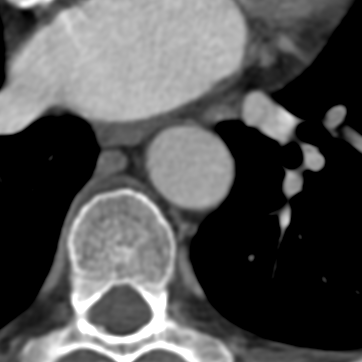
Transverse CT angiogram image through the chest.
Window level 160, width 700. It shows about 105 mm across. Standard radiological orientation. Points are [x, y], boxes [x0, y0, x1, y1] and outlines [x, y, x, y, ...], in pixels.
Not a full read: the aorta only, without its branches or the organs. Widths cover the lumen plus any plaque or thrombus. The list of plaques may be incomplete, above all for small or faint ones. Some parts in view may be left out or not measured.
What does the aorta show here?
Descending thoracic aorta: [149, 128, 229, 206]
- finding: no aneurysm, dissection or stenosis
- size: measuring 25 by 22 mm
- lumen: about 250 HU